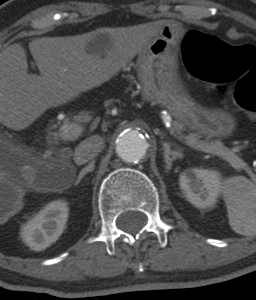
CT angiography of the abdomen, axial slice.
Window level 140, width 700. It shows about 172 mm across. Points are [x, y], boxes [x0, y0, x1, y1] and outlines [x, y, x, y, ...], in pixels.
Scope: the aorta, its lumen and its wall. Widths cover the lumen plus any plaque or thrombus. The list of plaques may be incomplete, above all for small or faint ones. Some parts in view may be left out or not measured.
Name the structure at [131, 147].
Lumen of the abdominal aorta.
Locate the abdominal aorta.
Outline [127, 127, 139, 128, 148, 135, 150, 149, 148, 154, 139, 163, 124, 160, 116, 150, 116, 137].
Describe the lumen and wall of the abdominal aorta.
Lumen: outline [130, 129, 135, 130, 135, 132, 149, 145, 145, 149, 143, 156, 132, 161, 127, 161, 118, 154, 116, 144, 118, 143, 118, 136, 123, 135]. Calcified plaque: [117, 141], on the right side; [125, 131], along the right anterior wall; [135, 161], along the posterior wall; [141, 136], along the left anterior wall; [147, 136], on the left anterior side.
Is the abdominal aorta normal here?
No aneurysm, dissection or stenosis.
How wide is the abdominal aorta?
Diameter about 24 mm.